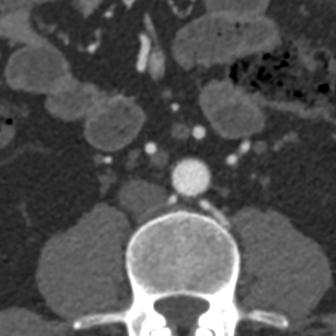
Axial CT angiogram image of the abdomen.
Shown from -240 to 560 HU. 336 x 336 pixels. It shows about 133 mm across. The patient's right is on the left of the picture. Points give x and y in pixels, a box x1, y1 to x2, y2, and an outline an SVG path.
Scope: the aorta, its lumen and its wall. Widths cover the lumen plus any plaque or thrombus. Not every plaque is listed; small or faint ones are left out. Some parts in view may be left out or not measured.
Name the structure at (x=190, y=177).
Patent lumen of the abdominal aorta.
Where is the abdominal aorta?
x1=172 y1=160 x2=209 y2=195.
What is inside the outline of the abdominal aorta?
Patent lumen: near 410 HU.
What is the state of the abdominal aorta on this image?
Unremarkable.
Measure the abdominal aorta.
About 15 mm across.